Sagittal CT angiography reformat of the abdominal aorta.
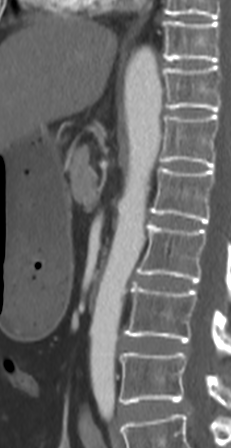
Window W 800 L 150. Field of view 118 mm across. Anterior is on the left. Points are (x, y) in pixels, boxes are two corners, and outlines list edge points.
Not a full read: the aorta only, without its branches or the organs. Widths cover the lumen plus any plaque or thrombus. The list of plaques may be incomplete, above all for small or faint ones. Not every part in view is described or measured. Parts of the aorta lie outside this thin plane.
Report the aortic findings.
Aorta from the diaphragm to the abdominal part: outline (142, 46) (147, 46) (156, 59) (162, 105) (157, 117) (161, 140) (148, 176) (142, 224) (144, 241) (125, 282) (124, 305) (117, 324) (113, 401) (97, 401) (91, 377) (91, 326) (129, 170) (129, 147) (122, 138) (125, 76) (129, 61)
- finding: no aneurysm, dissection or stenosis
- size: up to about 19 mm wide on this picture
- non-calcified plaque or thrombus: (125, 137), about 80 HU